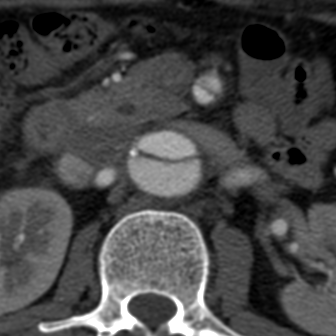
Transverse CT angiography image through the abdomen.
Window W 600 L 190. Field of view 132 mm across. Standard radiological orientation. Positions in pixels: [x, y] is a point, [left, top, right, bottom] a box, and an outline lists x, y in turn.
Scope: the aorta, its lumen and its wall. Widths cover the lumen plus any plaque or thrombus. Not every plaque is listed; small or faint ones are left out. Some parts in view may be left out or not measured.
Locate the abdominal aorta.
[130, 131, 199, 195].
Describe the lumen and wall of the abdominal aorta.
True lumen: [168, 144], on the anterior side. False lumen: [165, 178], on the posterior side, about 250 HU.
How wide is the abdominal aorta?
Short axis about 25 mm (oblique cut).
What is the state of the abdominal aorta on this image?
Dissection.